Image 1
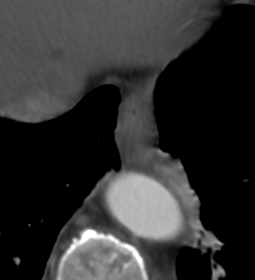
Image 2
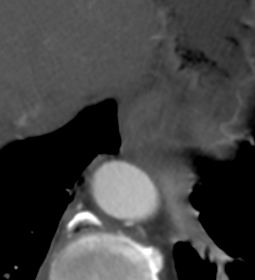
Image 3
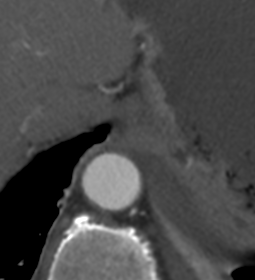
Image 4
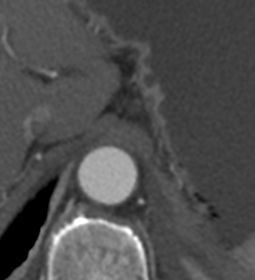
CT angiography of the aorta, axial stack going downward.
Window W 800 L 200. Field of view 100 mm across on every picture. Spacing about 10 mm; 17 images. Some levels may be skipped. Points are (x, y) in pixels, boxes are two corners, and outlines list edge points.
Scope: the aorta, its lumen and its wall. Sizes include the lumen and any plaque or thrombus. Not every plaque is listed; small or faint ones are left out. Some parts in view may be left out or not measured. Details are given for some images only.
Image 1. Aorta (107, 174)-(180, 238): normal, short axis about 22 mm (oblique cut).
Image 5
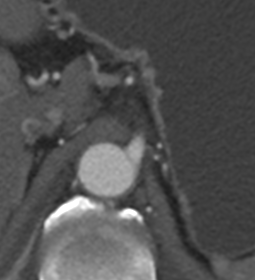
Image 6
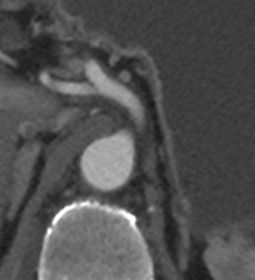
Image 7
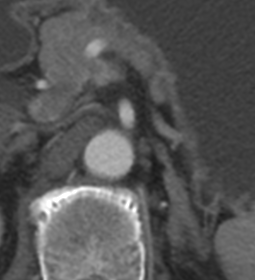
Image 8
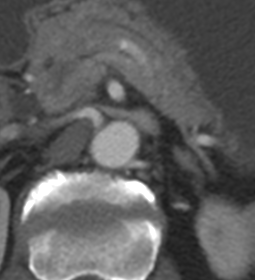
Image 8. Abdominal aorta (93, 123)-(137, 166): normal, 19 x 16 mm.
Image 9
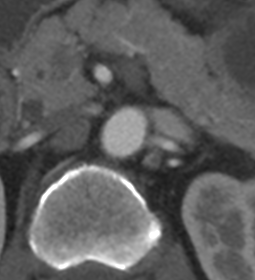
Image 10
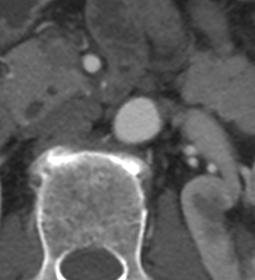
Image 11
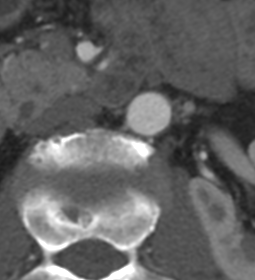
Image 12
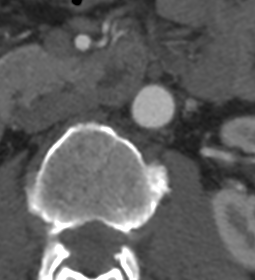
Image 12. Abdominal aorta (134, 87)-(173, 125): normal, 16 x 15 mm.
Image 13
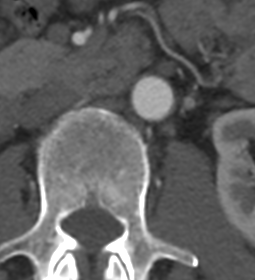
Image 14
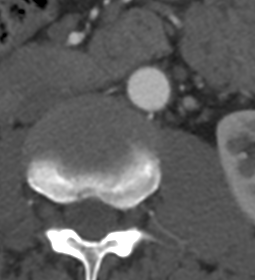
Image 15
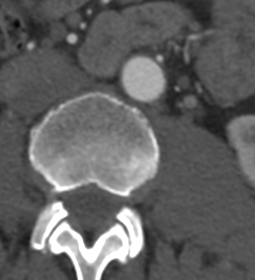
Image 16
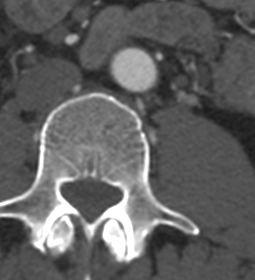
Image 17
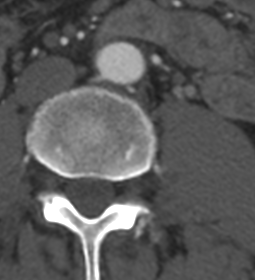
Image 13. Abdominal aorta (133, 78)-(171, 117): unremarkable, diameter about 16 mm.
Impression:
Normal aorta on these images.